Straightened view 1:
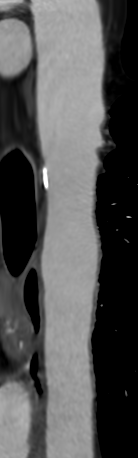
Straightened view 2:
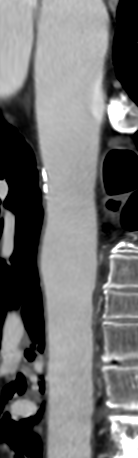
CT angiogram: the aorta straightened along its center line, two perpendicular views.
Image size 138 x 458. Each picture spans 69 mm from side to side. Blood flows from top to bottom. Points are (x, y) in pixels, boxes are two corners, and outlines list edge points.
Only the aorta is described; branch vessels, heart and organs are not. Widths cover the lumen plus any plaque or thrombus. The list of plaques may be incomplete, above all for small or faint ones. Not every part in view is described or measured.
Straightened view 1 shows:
Aorta from the ascending part to the descending thoracic part (30, 0)-(103, 457): no aneurysm, dissection or stenosis, up to about 32 mm wide on this picture. Calcified plaque: (45, 180).
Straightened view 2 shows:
Aorta from the ascending part to the descending thoracic part (35, 0)-(108, 457): borderline in width in the ascending part, below aneurysm size; no dissection or stenosis, greatest width here about 35 mm. Calcified plaque: (44, 175).
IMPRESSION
Borderline calibre of the ascending aorta. Atherosclerosis, with aortic wall calcification.